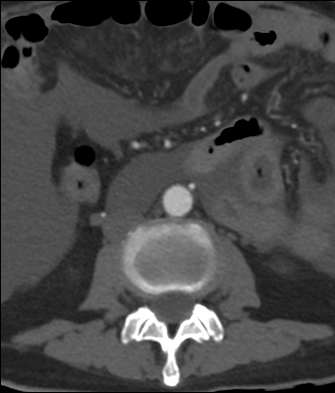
Axial CT angiography image of the abdomen.
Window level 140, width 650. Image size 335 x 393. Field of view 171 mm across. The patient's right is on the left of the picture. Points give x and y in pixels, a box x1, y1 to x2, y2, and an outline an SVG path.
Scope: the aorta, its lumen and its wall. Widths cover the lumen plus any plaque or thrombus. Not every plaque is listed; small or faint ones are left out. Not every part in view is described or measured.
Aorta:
Abdominal aorta outline M173 186L182 187L190 196V207L181 215L171 214L164 205V196Z: normal, diameter about 15 mm.
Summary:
Normal aorta here.